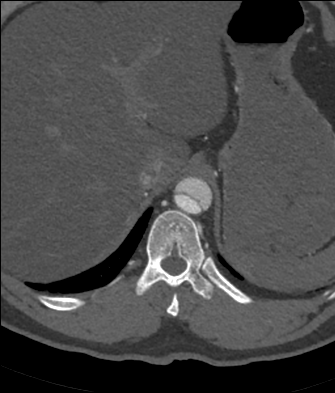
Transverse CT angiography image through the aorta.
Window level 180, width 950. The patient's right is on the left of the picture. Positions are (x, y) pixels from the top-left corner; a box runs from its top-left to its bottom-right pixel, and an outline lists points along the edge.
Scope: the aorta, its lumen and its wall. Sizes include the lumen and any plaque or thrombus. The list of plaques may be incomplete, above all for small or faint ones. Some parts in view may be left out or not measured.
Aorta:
Aorta (174, 178)-(211, 213): dissected, with a true and a false lumen. True lumen: outline (174, 195) (180, 195) (181, 197) (192, 200) (201, 211) (193, 213) (185, 206) (177, 205) (174, 200), along the right posterior wall, near 400 HU. False lumen: (196, 188), on the left anterior side, about 290 HU.
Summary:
Dissection of the aorta.